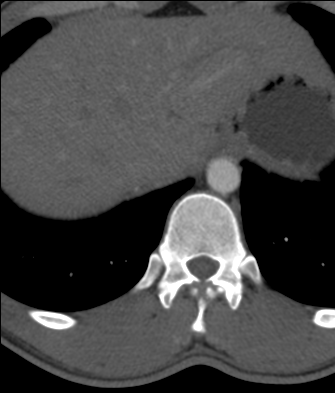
Transverse CT angiogram image through the aorta.
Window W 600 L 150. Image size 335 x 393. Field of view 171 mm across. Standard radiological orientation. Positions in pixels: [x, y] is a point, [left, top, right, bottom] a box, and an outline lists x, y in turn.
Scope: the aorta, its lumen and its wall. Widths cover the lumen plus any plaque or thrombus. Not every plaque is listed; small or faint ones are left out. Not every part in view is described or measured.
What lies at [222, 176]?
Contrast-filled lumen of the aorta.
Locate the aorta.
[207, 159, 239, 193].
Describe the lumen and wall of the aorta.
Contrast-filled lumen: near 210 HU.
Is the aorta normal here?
Unremarkable.
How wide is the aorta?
19 x 16 mm.